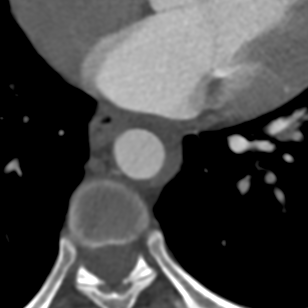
Axial CT angiogram image of the chest.
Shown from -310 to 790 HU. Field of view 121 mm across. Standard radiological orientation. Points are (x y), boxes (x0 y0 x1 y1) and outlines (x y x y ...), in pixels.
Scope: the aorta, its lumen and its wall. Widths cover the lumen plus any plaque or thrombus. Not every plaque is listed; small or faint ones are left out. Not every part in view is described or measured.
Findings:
Descending thoracic aorta (114 117 182 183): non-enhancing thickening of the wall, 28 x 24 mm. Contrast-filled lumen: (139 154), on the right side, 60% of the cross-section. Wall thickening: outline (140 117 158 121 180 143 180 164 166 180 156 183 147 181 157 174 166 157 159 138 145 128 121 131 125 124), on the left side.
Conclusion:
Non-enhancing wall thickening of the descending thoracic aorta.